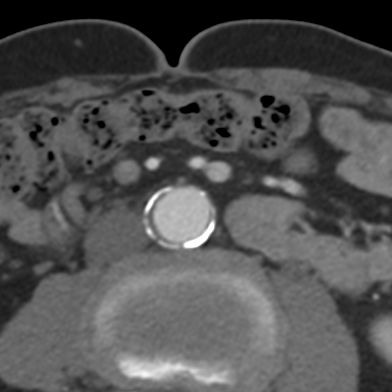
Axial CT angiogram image of the abdomen.
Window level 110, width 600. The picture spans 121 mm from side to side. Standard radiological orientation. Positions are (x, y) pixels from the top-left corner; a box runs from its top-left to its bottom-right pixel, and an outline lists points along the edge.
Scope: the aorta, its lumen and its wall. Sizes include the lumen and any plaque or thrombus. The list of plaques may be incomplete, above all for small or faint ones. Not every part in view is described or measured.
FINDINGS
Abdominal aorta outline (164, 186) (190, 186) (206, 193) (212, 206) (212, 231) (199, 246) (162, 246) (142, 226) (148, 198): single lumen, without aneurysm or stenosis, measuring 22 by 19 mm. Calcified plaque: (149, 205), along the right anterior wall; (195, 243), along the left posterior wall.
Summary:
No aneurysm, dissection or stenosis here. Atherosclerosis, with calcified plaque.